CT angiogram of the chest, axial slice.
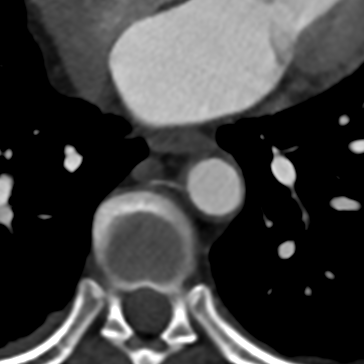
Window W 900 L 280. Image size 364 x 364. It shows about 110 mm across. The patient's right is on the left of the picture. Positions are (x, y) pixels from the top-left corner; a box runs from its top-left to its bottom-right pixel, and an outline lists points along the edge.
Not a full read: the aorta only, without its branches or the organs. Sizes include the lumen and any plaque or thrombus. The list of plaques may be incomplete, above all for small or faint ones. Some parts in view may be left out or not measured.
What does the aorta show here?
Descending thoracic aorta outline (203, 161) (221, 161) (237, 174) (239, 201) (227, 213) (208, 213) (192, 199) (189, 172): normal, 17 x 15 mm. Lumen: about 410 HU.